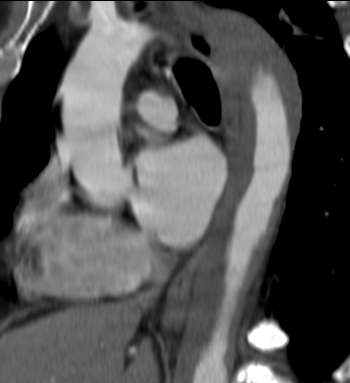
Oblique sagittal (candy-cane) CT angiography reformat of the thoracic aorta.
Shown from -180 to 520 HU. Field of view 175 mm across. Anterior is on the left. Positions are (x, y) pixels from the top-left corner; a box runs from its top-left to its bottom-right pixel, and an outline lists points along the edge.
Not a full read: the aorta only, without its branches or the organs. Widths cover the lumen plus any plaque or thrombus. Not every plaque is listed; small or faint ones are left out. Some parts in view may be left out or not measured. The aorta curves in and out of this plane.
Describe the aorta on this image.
Aorta from the ascending part to the arch: (59, 8)-(146, 146)
- finding: single lumen, without aneurysm or stenosis
- size: greatest width here about 30 mm
Aorta from the arch to the diaphragm: outline (204, 5) (242, 13) (268, 33) (294, 70) (301, 118) (279, 221) (240, 303) (228, 382) (173, 382) (197, 266) (236, 171) (243, 108) (240, 88) (224, 70) (226, 58) (207, 32) (152, 28) (166, 36) (147, 40) (142, 25) (206, 25) (214, 21) (153, 18) (186, 18) (185, 10)
- finding: non-enhancing wall thickening beside a narrowed lumen
- size: up to about 29 mm wide on this picture
- lumen: (211, 369); (269, 164)
- wall thickening: (168, 27); outline (284, 181) (287, 186) (279, 221) (240, 303) (242, 313) (233, 343) (236, 345) (235, 356) (227, 377) (223, 363) (227, 346) (227, 306) (233, 306) (233, 296) (238, 291) (252, 249) (266, 229) (273, 202); outline (204, 5) (242, 13) (276, 43) (294, 70) (301, 113) (290, 147) (274, 80) (257, 76) (251, 94) (254, 171) (233, 223) (221, 320) (192, 382) (173, 382) (193, 280) (236, 171) (243, 128) (240, 88) (224, 70) (226, 58) (207, 32) (181, 27) (213, 22) (184, 13)